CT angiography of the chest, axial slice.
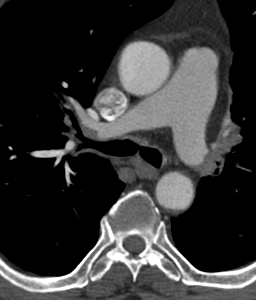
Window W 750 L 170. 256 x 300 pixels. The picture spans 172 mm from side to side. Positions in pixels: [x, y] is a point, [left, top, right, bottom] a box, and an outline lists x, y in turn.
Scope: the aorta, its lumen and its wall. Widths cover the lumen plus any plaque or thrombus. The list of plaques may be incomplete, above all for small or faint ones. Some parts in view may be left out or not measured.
FINDINGS
Ascending aorta [120, 42, 168, 93]: single lumen, without aneurysm or stenosis, about 34 mm across.
Descending aorta [157, 174, 191, 212]: single lumen, without aneurysm or stenosis, measuring 26 by 24 mm. Non-calcified wall material: outline [165, 207, 183, 209, 179, 212, 169, 212, 164, 208], on the posterior side, near 60 HU.
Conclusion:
No aneurysm, dissection or stenosis here. Atherosclerosis, with non-calcified plaque or thrombus.